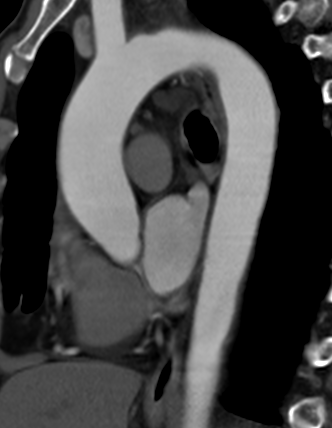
Oblique sagittal (candy-cane) CT angiogram reformat of the thoracic aorta.
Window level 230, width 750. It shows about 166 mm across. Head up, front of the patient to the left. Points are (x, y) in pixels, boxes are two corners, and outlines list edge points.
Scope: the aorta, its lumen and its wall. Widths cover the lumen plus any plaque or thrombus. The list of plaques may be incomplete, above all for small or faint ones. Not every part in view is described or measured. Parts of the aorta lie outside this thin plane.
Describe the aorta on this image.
Aorta from the ascending part to the descending thoracic part outline (171, 28) (235, 45) (260, 69) (275, 108) (267, 190) (203, 427) (185, 427) (187, 363) (228, 150) (217, 76) (204, 65) (174, 71) (146, 92) (128, 120) (121, 162) (135, 203) (139, 246) (96, 241) (72, 214) (59, 171) (63, 118) (96, 50): not aneurysmal, dissected or narrowed, up to about 32 mm wide on this picture.